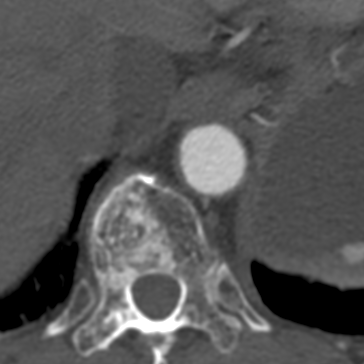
Transverse CT angiography image through the aorta.
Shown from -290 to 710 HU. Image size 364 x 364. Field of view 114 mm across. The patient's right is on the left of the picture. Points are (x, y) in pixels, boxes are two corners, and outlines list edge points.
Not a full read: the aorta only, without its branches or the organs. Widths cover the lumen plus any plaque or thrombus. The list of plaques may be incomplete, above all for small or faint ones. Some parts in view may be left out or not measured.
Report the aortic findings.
Aorta (174, 124)-(246, 194): no aneurysm, dissection or stenosis, about 23 mm across.